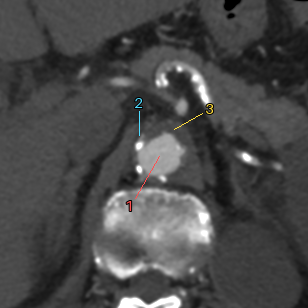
Transverse CT angiography image through the abdomen.
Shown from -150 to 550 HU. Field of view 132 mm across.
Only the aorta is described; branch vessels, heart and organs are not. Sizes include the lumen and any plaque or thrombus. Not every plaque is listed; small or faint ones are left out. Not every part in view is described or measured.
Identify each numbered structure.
1. Lumen of the abdominal aorta.
2. Calcified plaque in the abdominal aorta.
3. Non-calcified plaque or thrombus in the abdominal aorta.
Wall thickening (plaque or thrombus) of the abdominal aorta. Aortic wall calcification.